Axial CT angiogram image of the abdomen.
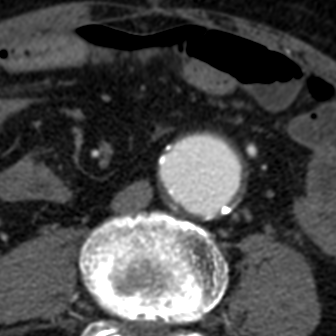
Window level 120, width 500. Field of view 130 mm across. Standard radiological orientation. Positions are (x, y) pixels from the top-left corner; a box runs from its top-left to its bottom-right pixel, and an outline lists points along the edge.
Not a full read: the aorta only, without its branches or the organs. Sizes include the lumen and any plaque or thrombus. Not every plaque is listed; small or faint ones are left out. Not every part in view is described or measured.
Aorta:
Abdominal aorta (157, 134)-(245, 220): aneurysmal, measuring 34 by 33 mm. Patent lumen: outline (194, 136) (210, 136) (222, 141) (238, 160) (238, 188) (214, 213) (189, 211) (173, 199) (175, 193) (161, 178) (161, 166) (166, 164) (166, 155) (171, 148) (187, 137). Wall calcification: (162, 160), on the right side; (225, 210), on the left posterior side.
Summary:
Aneurysm of the abdominal aorta. Calcified plaque.